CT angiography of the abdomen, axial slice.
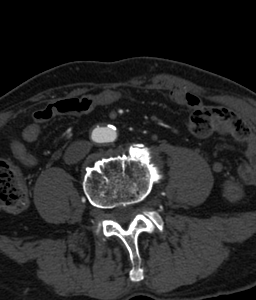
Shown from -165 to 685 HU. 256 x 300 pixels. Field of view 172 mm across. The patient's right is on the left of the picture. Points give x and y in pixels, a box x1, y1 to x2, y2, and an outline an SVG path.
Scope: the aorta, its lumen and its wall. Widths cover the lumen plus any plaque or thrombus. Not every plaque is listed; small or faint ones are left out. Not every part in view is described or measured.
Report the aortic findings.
Abdominal aorta outline M101 122L112 124L115 127L116 133L114 142L105 148L96 146L90 137L92 128Z: no aneurysm, dissection or stenosis, about 18 mm across. Patent lumen: (x=104, y=134). Non-calcified plaque or thrombus: (x=102, y=124), on the anterior side; outline M94 142L113 143L108 147L101 148L96 146Z, along the posterior wall. Calcified plaque: (x=111, y=126), on the left anterior side.